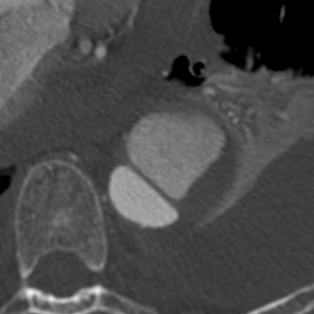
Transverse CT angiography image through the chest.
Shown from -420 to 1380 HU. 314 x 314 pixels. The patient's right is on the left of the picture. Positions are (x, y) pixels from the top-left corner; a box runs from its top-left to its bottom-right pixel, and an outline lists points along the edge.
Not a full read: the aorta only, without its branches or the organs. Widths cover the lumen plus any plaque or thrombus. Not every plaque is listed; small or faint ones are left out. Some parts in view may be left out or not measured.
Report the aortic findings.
Descending thoracic aorta: (110, 104)-(235, 232)
- finding: dissection
- true lumen: (138, 200), on the right posterior side, near 690 HU
- false lumen: outline (162, 112) (181, 113) (183, 118) (205, 116) (224, 133) (219, 156) (207, 165) (179, 200) (163, 193) (126, 151) (125, 139) (133, 127) (144, 116), on the anterior side, near 430 HU
- non-calcified plaque or thrombus: (185, 109), on the anterior side; (209, 187), along the left posterior wall